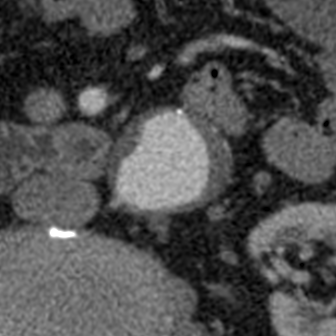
Transverse CT angiography image through the abdomen.
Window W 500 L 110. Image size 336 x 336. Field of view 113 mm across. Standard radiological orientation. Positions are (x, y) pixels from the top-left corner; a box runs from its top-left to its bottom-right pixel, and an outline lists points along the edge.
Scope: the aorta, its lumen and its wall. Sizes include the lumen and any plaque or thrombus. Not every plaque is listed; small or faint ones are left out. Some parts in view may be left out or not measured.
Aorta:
Abdominal aorta (108, 105)-(229, 212): aneurysmal, about 36 mm wide, cut at a slant. Contrast-filled lumen: outline (164, 111) (184, 113) (207, 144) (209, 172) (205, 188) (197, 200) (176, 204) (174, 208) (152, 210) (119, 202) (116, 179) (120, 163) (136, 148) (144, 121). Non-calcified wall material: outline (154, 105) (164, 105) (165, 110) (139, 125) (135, 148) (121, 159) (117, 174) (111, 176) (108, 153) (118, 142) (122, 127) (138, 111), along the right anterior wall; outline (190, 115) (206, 119) (223, 136) (229, 152) (227, 176) (207, 200) (202, 199) (202, 193) (208, 186) (210, 154) (208, 144) (189, 119), along the left wall. Calcified plaque: (179, 112), along the anterior wall.
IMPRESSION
Aneurysm of the abdominal aorta. Calcified and non-calcified wall material.